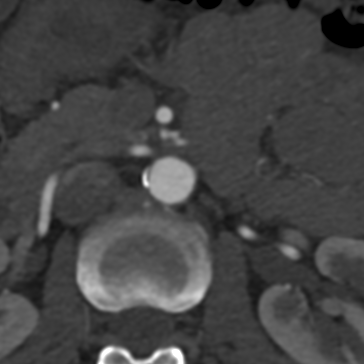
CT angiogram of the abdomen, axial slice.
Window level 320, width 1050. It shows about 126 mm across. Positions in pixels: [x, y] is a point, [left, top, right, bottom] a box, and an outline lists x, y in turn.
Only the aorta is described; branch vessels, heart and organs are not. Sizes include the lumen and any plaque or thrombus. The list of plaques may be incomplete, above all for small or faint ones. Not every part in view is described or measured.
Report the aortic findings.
Abdominal aorta: [141, 157, 194, 202]
- finding: not aneurysmal, dissected or narrowed
- size: measuring 19 by 16 mm
- calcified plaque: [146, 183], on the right side